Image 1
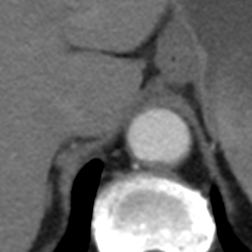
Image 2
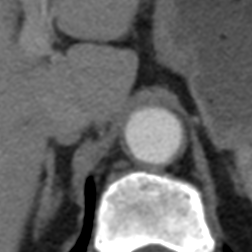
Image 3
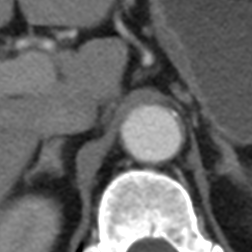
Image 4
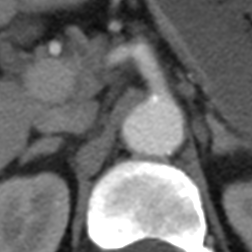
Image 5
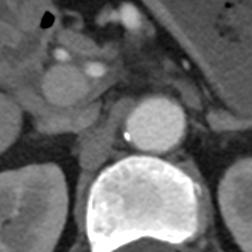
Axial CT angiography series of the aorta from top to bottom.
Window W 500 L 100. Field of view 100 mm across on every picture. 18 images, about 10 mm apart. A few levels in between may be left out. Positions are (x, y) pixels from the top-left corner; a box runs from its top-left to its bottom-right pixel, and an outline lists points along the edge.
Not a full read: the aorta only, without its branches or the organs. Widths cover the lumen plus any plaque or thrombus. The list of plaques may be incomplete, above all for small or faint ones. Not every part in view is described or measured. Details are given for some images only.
Image 4. Aorta (124, 97)-(181, 155): not aneurysmal, dissected or narrowed, measuring 24 by 21 mm.
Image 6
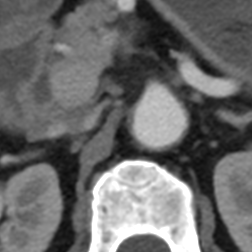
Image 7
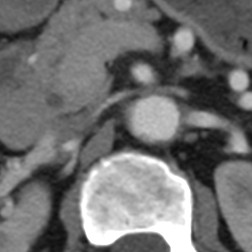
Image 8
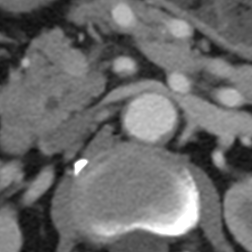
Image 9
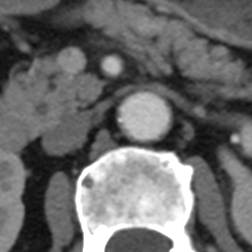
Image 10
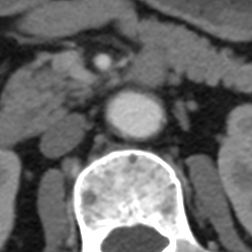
Image 9. Abdominal aorta (116, 94)-(172, 140): not aneurysmal, dissected or narrowed, measuring 23 by 18 mm. Patent lumen: (145, 116). Non-calcified wall material: (127, 132), on the right posterior side; (165, 132), along the left posterior wall.
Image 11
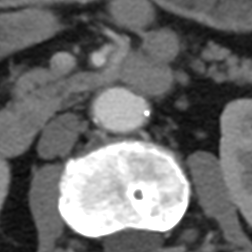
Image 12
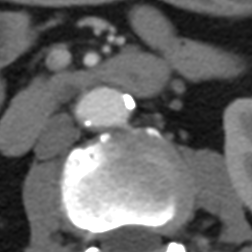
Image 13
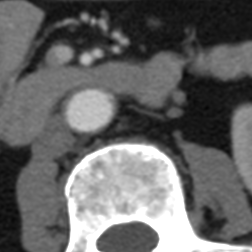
Image 12. Abdominal aorta (74, 89)-(133, 127): no aneurysm, dissection or stenosis, about 15 mm wide, cut at a slant. Patent lumen: (103, 107). Wall calcification: (88, 123), along the right posterior wall; (129, 102), along the left wall.
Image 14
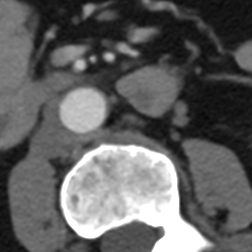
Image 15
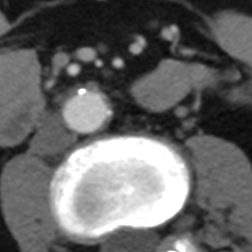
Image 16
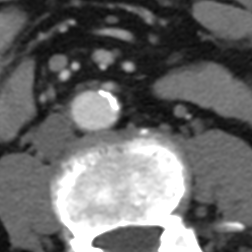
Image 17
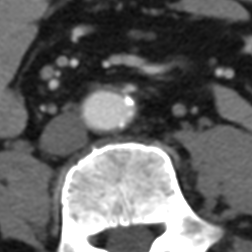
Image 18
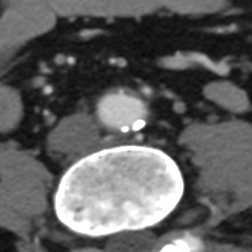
Image 16. Abdominal aorta (74, 89)-(118, 128): no aneurysm, dissection or stenosis, measuring 19 by 15 mm. Wall calcification: (112, 101), on the left anterior side.
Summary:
No aneurysm, dissection or stenosis on these images. Atherosclerosis, with calcified plaque and non-calcified plaque or thrombus.